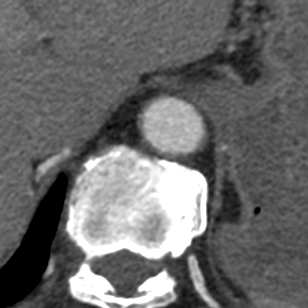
CT angiography of the aorta, axial slice.
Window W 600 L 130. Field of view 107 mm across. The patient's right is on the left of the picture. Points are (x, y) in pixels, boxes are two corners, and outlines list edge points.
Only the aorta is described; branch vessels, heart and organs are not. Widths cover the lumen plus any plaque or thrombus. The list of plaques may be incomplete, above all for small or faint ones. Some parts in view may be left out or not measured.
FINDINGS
Aorta outline (162, 100) (187, 104) (199, 118) (201, 133) (191, 149) (160, 149) (146, 137) (146, 112): no aneurysm, dissection or stenosis, 20 x 18 mm.
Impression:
No aneurysm, dissection or stenosis here.